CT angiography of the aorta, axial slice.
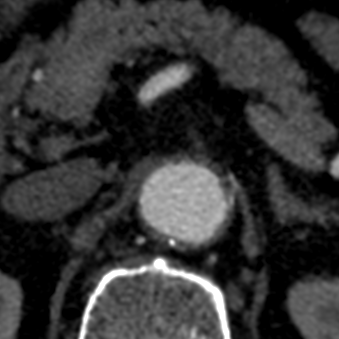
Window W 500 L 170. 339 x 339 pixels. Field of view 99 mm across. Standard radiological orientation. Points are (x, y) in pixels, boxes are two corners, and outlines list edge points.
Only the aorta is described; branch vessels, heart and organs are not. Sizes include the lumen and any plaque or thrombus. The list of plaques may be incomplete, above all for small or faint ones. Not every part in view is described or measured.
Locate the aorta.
(140, 156)-(229, 247).
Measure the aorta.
About 25 mm across.
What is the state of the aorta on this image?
Not aneurysmal, dissected or narrowed.
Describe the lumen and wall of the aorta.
Lumen: about 240 HU. Non-calcified plaque or thrombus: (225, 186), on the left side, near 60 HU.